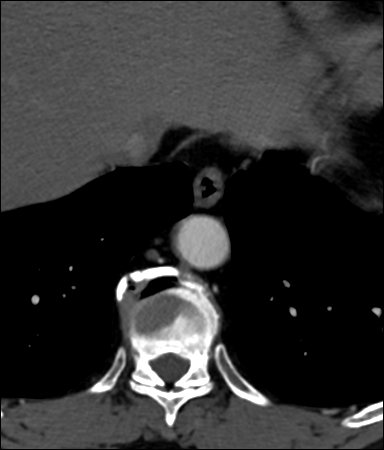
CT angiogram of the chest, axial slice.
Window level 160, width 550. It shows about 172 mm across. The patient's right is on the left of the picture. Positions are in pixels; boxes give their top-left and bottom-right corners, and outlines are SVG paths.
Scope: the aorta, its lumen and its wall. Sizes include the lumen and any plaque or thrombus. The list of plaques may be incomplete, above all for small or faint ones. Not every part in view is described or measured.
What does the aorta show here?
Descending aorta: x1=174 y1=216 x2=227 y2=267
- finding: no aneurysm, dissection or stenosis
- size: about 24 mm across
- contrast-filled lumen: near 240 HU